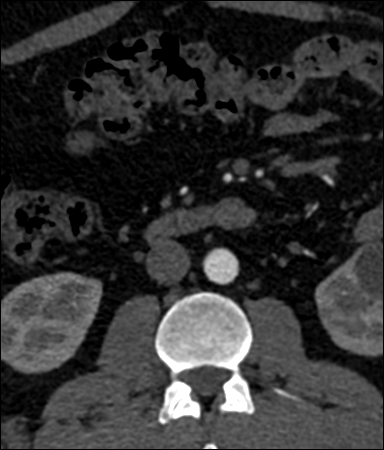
Transverse CT angiography image through the abdomen.
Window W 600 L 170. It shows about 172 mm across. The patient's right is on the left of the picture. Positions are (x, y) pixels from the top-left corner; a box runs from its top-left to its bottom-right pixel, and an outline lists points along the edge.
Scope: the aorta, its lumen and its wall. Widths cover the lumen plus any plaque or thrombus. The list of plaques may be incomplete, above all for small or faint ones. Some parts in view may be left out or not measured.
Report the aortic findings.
Abdominal aorta: outline (214, 251) (227, 251) (236, 261) (236, 273) (226, 282) (215, 281) (207, 275) (206, 259)
- finding: unremarkable
- size: about 14 mm across
- patent lumen: near 290 HU